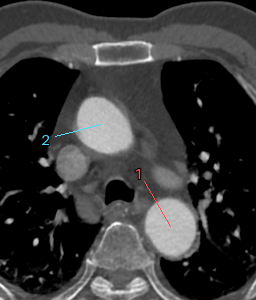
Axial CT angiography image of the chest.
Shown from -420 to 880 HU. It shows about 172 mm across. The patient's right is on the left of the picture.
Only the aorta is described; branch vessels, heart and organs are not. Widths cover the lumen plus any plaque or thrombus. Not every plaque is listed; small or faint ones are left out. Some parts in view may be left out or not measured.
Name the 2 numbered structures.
1. Lumen of the descending thoracic aorta.
2. Lumen of the ascending aorta.
Mild dilatation of the descending thoracic aorta.